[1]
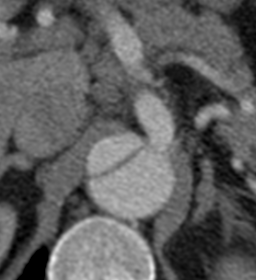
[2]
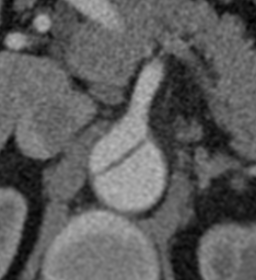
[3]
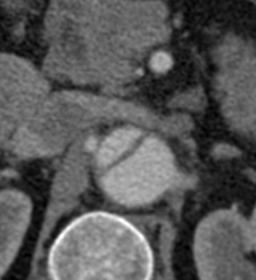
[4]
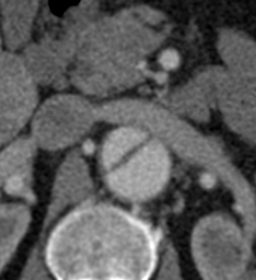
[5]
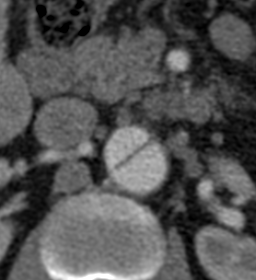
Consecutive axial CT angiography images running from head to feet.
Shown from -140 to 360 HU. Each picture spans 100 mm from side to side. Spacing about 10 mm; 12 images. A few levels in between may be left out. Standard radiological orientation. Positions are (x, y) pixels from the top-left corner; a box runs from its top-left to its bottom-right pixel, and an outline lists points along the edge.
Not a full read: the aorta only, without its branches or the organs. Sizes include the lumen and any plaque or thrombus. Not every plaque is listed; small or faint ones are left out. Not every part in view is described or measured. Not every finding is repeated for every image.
Image 1. Aorta (88, 128)-(174, 218): dissected, with a true and a false lumen, 36 x 34 mm. True lumen: (104, 156), along the right anterior wall. False lumen: (140, 186), on the left posterior side, about 170 HU.
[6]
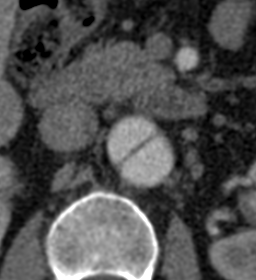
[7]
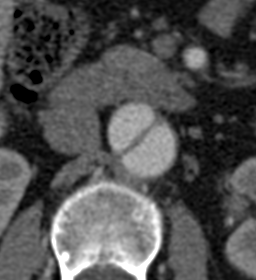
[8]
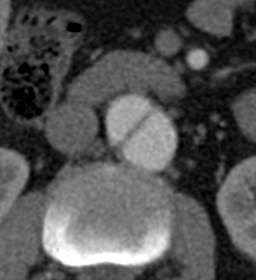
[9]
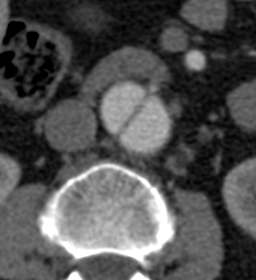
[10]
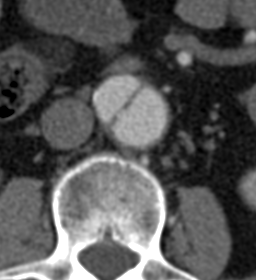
Image 10. Abdominal aorta (94, 75)-(165, 146): dissection, with two lumens, 31 x 24 mm. True lumen: (115, 93), along the right anterior wall. False lumen: (138, 126), along the left posterior wall, near 190 HU.
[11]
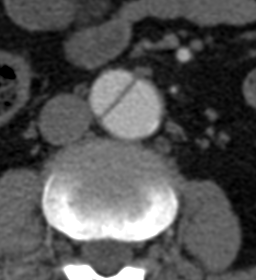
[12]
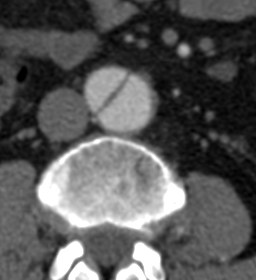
Image 12. Abdominal aorta (86, 68)-(150, 132): dissected, with a true and a false lumen, short axis about 23 mm (oblique cut). True lumen: (102, 84), on the right anterior side. False lumen: (132, 116), along the left posterior wall, about 190 HU.
Summary:
Dissection of the aorta, seen from images 1 to 12, widest on image 1 (short axis about 34 mm).